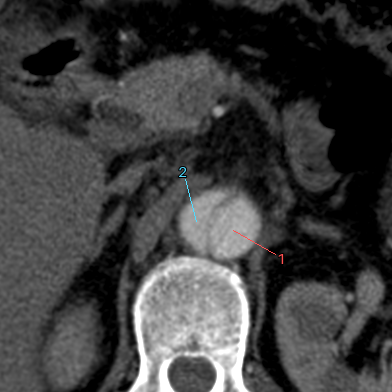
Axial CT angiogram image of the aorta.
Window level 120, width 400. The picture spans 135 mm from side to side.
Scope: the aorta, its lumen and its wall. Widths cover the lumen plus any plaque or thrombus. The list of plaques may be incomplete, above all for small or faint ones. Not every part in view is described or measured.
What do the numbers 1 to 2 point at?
1. True lumen of the aorta.
2. False lumen of the aorta.
Dissection of the aorta.